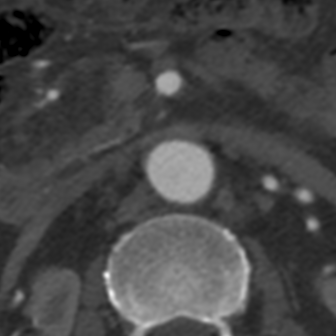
Axial CT angiogram image of the abdomen.
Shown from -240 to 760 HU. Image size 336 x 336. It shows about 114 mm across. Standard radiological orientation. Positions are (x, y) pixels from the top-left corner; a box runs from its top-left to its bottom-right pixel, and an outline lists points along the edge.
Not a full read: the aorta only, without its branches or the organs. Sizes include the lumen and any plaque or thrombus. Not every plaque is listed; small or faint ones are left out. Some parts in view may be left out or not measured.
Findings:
Abdominal aorta (149, 144)-(211, 200): single lumen, without aneurysm or stenosis, about 21 mm across.
IMPRESSION
No aneurysm, dissection or stenosis here.